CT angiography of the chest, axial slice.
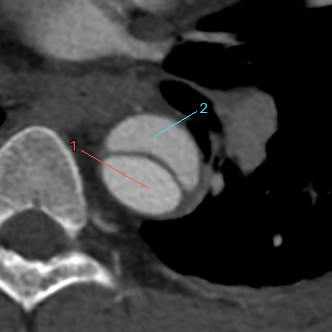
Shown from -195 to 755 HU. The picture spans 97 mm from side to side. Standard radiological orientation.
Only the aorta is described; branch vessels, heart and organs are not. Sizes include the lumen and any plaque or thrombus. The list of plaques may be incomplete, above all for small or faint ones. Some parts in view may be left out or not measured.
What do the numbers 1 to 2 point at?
1. True lumen of the descending thoracic aorta.
2. False lumen of the descending thoracic aorta.
Dissection of the descending thoracic aorta.